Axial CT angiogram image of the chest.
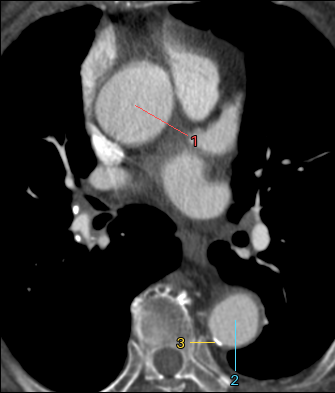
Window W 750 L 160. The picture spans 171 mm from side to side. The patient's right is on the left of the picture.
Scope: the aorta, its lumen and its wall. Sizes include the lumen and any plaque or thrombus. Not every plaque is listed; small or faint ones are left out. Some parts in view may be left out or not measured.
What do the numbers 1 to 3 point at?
1. Contrast-filled lumen of the proximal ascending aorta.
2. Contrast-filled lumen of the descending thoracic aorta.
3. Wall calcification in the descending thoracic aorta.
Borderline calibre of the proximal ascending aorta. Atherosclerosis, with calcified plaque and non-calcified plaque or thrombus.